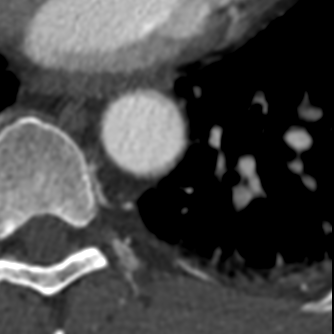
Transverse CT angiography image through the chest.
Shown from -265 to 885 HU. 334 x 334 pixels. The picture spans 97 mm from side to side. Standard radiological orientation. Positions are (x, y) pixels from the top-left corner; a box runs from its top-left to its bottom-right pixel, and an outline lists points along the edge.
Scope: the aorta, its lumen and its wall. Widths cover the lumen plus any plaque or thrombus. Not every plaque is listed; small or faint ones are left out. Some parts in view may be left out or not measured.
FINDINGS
Descending aorta (101, 89)-(183, 175): normal, about 25 mm across.
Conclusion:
Normal aorta here.